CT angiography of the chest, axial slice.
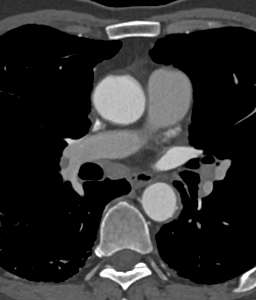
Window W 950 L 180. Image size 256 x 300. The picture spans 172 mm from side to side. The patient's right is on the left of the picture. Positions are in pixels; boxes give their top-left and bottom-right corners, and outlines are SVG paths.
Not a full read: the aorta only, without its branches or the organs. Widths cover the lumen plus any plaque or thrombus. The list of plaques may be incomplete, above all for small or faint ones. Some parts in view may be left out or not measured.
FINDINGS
Ascending aorta x1=93 y1=76 x2=144 y2=123: single lumen, without aneurysm or stenosis, about 34 mm across.
Descending aorta x1=142 y1=183 x2=178 y2=220: single lumen, without aneurysm or stenosis, diameter about 25 mm. Lumen: about 380 HU.
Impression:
No aneurysm, dissection or stenosis here.